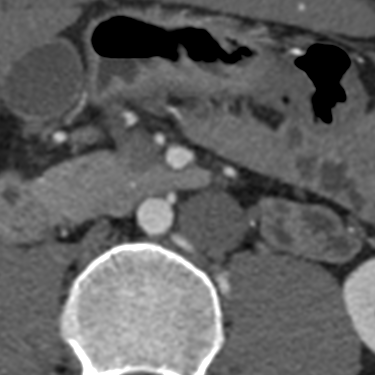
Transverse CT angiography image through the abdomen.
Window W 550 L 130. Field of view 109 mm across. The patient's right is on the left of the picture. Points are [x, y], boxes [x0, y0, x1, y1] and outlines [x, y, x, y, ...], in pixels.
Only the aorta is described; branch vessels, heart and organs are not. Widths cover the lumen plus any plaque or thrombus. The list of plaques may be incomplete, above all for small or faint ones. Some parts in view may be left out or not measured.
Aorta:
Abdominal aorta [141, 200, 169, 231]: no aneurysm, dissection or stenosis, 10 x 8 mm. Patent lumen: about 240 HU.
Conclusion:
No aneurysm, dissection or stenosis here.